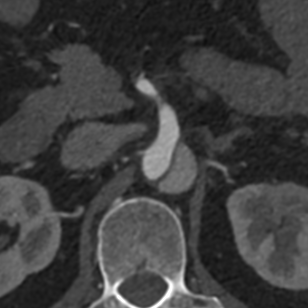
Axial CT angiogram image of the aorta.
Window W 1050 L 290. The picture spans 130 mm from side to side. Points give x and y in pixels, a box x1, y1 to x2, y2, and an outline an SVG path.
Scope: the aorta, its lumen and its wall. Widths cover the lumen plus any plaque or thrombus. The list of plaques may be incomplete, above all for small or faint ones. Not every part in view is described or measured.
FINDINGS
Aorta x1=142 y1=139 x2=195 y2=192: dissected, with a true and a false lumen, 24 x 20 mm. True lumen: (x=157, y=159), along the right anterior wall, near 410 HU. False lumen: outline M178 147H185L190 152L188 155L195 163L190 168L195 170V175L184 189L167 192L159 187V183L173 170Z, along the left posterior wall, about 220 HU.
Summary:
Dissection of the aorta.